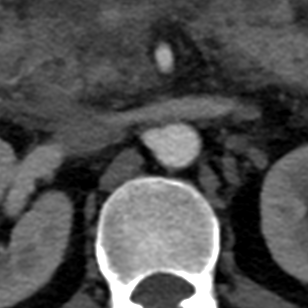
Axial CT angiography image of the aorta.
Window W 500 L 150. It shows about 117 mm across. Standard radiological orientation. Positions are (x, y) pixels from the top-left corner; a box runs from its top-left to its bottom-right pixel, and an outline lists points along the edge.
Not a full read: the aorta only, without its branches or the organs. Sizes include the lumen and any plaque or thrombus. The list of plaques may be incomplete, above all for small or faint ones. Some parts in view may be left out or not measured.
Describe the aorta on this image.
[{"segment": "aorta", "location": "(147, 124)-(197, 166)", "finding": "normal", "size": "measuring 20 by 16 mm"}]